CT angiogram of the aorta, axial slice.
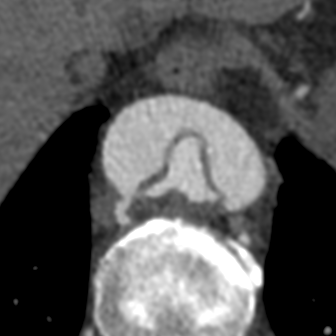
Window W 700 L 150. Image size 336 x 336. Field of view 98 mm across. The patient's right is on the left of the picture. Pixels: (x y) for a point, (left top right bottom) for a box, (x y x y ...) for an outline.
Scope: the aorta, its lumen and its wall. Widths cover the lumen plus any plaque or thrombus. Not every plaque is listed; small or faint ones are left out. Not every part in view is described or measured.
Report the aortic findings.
Aorta: outline (159 97 183 97 208 104 243 130 257 151 264 172 264 183 251 200 231 213 201 216 185 211 143 211 120 192 106 174 104 141 122 111)
- finding: dissection
- size: short axis about 34 mm (oblique cut)
- true lumen: outline (187 136 199 141 197 167 202 168 204 183 214 198 190 200 176 186 166 188 160 195 148 195 148 189 166 178 173 148), on the posterior side
- false lumen: (138 142), near 300 HU
- non-calcified wall material: (173 200), along the posterior wall